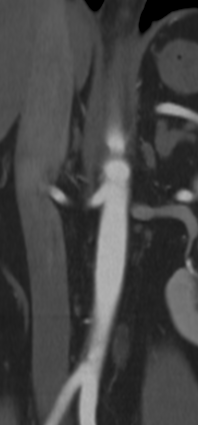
Coronal CT angiography reformat of the abdominal aorta.
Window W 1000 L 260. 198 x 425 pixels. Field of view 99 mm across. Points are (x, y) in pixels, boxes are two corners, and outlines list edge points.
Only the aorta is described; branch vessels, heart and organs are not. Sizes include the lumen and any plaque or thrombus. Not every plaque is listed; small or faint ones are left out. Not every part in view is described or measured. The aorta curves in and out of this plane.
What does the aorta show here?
Abdominal aorta outline (111, 126) (118, 126) (122, 133) (125, 143) (122, 159) (129, 168) (121, 287) (106, 334) (97, 389) (64, 390) (80, 364) (87, 360) (95, 327) (95, 268) (103, 206) (94, 202) (94, 196) (103, 185) (103, 166) (111, 157) (106, 142): unremarkable, only partly in this plane.